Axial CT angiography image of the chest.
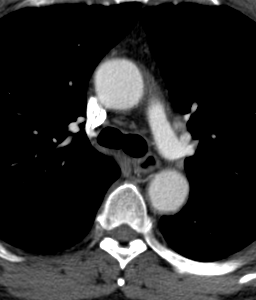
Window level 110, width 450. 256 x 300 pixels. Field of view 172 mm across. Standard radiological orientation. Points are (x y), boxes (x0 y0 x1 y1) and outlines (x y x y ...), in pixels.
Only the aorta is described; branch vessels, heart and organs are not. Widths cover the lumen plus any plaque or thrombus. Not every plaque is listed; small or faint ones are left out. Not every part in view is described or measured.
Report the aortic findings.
Ascending aorta outline (112 60 125 60 131 62 140 74 142 80 142 94 138 101 130 107 106 107 102 102 95 76 102 64): no aneurysm, dissection or stenosis, about 33 mm across.
Descending aorta outline (163 168 175 168 182 174 186 183 186 198 184 203 178 210 171 213 157 212 150 206 147 198 147 186): not aneurysmal, dissected or narrowed, diameter about 29 mm. Contrast-filled lumen: near 210 HU.